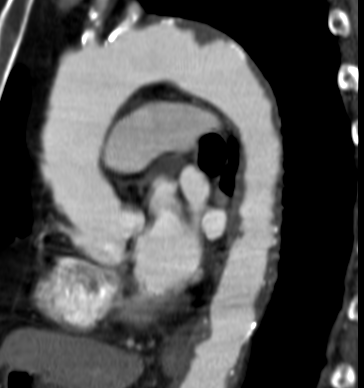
Oblique sagittal (candy-cane) CT angiography reformat of the thoracic aorta.
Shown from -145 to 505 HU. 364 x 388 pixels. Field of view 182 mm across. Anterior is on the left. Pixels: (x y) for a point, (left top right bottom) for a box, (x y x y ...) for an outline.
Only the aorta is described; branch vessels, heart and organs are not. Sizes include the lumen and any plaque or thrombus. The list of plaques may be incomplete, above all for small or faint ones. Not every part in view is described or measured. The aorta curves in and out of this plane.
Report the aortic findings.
Aorta from the ascending part to the descending thoracic part (41 15 281 387): mild dilatation in the arch, greatest width here about 36 mm. Non-calcified plaque or thrombus: outline (200 322 204 325 209 324 209 336 195 346 194 356 190 360 183 381 178 387 170 387 176 379 178 364 183 361 187 345); outline (179 20 199 23 206 28 211 28 213 33 219 33 221 36 210 42 199 44 192 29 177 26); outline (242 157 245 158 244 191 238 205 238 214 241 219 238 229 242 234 234 238 229 245 229 221 232 219 235 206 235 193). Wall calcification: (84 40); (111 37); (253 325).